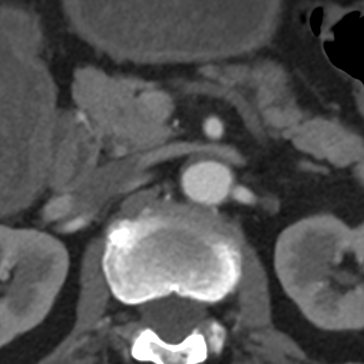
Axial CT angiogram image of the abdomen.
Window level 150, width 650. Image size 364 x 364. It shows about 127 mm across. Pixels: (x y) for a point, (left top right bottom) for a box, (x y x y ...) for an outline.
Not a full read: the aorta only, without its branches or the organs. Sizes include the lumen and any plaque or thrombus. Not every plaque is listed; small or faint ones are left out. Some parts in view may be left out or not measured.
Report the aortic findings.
Abdominal aorta outline (197 157 212 157 228 171 234 183 234 190 229 195 218 202 200 202 185 191 183 171): no aneurysm, dissection or stenosis, measuring 18 by 16 mm. Lumen: near 280 HU.